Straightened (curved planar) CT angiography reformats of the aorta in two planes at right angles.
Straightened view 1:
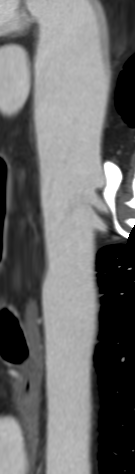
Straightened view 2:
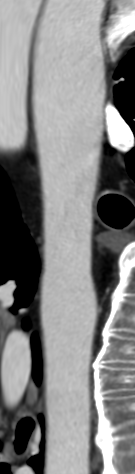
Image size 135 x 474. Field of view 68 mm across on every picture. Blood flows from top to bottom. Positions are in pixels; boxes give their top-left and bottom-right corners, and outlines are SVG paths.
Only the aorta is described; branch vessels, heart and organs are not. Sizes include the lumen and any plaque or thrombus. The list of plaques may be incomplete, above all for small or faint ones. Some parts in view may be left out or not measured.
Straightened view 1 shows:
Aorta from the ascending part to the descending thoracic part x1=27 y1=0 x2=106 y2=473: borderline in width in the ascending part, below aneurysm size; no dissection or stenosis, greatest width here about 35 mm.
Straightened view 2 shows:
Aorta from the ascending part to the descending thoracic part x1=35 y1=0 x2=103 y2=473: single lumen, without aneurysm or stenosis, up to about 33 mm wide on this picture.
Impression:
Borderline calibre of the ascending aorta.